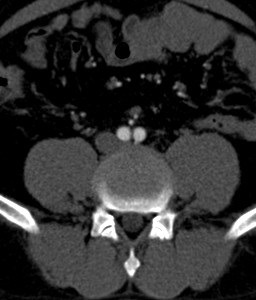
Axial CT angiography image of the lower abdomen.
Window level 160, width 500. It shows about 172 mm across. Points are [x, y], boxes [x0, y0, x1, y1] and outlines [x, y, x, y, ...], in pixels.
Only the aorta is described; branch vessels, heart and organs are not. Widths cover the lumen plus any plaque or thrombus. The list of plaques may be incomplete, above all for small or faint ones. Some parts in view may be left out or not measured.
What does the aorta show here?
Right iliac artery outline [120, 128, 126, 128, 130, 132, 130, 136, 127, 139, 121, 139, 117, 135, 117, 131]: normal, short axis about 8 mm (oblique cut). Lumen: about 250 HU.
Left iliac artery outline [135, 129, 142, 129, 144, 131, 144, 137, 142, 139, 136, 139, 133, 136, 133, 131]: normal, short axis about 7 mm (oblique cut). Lumen: about 250 HU.